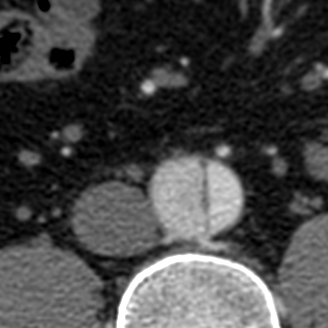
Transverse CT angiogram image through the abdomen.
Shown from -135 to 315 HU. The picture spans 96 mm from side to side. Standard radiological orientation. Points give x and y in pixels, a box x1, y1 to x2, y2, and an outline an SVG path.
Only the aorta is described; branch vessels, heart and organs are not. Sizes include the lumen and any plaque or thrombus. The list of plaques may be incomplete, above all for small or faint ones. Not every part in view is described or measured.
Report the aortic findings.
Abdominal aorta x1=152 y1=158 x2=241 y2=235: dissection, 27 x 23 mm. True lumen: outline M208 160L224 165L241 187L238 217L211 234L205 212Z, along the left wall. False lumen: outline M180 158H199L204 168L202 203L208 235L171 233L152 207L154 175L167 160Z, on the right side, near 170 HU.